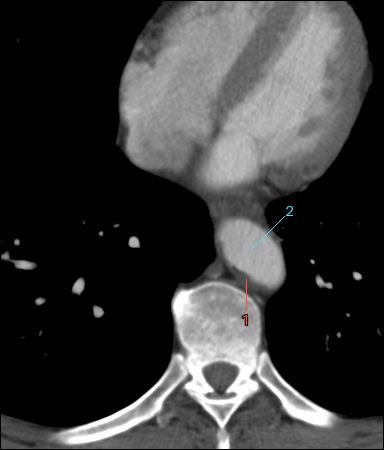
Transverse CT angiogram image through the chest.
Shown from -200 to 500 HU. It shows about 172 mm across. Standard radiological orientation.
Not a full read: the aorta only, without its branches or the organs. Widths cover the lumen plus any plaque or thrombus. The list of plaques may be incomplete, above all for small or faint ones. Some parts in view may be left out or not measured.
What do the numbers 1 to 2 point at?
1. Non-calcified plaque or thrombus in the descending thoracic aorta.
2. Patent lumen of the descending thoracic aorta.
No aneurysm, dissection or stenosis here. Atherosclerosis, with non-calcified plaque or thrombus.